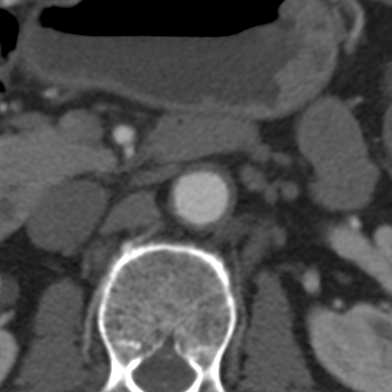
CT angiogram of the abdomen, axial slice.
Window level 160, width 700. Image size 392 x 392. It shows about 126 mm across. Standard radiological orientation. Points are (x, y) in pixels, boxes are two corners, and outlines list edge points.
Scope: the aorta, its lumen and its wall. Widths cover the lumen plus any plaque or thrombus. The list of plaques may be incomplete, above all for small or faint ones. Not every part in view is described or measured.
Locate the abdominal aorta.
(172, 166)-(236, 230).
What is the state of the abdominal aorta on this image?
Single lumen, without aneurysm or stenosis.
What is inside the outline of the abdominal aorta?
Patent lumen: (201, 198). Non-calcified wall material: (228, 213), on the left side, near 50 HU.
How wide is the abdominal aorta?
Measuring 21 by 21 mm.